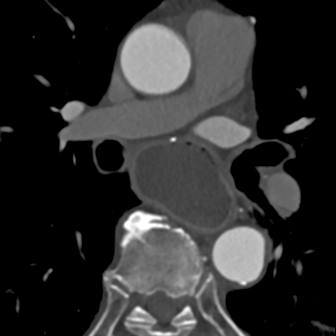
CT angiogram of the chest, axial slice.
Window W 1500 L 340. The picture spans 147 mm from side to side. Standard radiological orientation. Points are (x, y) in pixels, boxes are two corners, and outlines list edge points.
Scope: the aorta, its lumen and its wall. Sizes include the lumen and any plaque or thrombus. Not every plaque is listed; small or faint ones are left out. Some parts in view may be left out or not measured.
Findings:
Ascending aorta outline (149, 23) (162, 24) (180, 35) (191, 56) (191, 67) (186, 79) (168, 93) (149, 94) (133, 88) (124, 77) (119, 63) (126, 38) (136, 28): no aneurysm, dissection or stenosis, about 31 mm across. Lumen: near 610 HU.
Descending aorta outline (233, 227) (252, 227) (264, 238) (263, 267) (258, 277) (247, 285) (240, 285) (225, 278) (212, 260) (213, 244) (226, 230): single lumen, without aneurysm or stenosis, about 24 mm across. Calcified plaque: (243, 282), along the posterior wall.
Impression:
No aneurysm, dissection or stenosis here. Atherosclerosis, with aortic wall calcification.